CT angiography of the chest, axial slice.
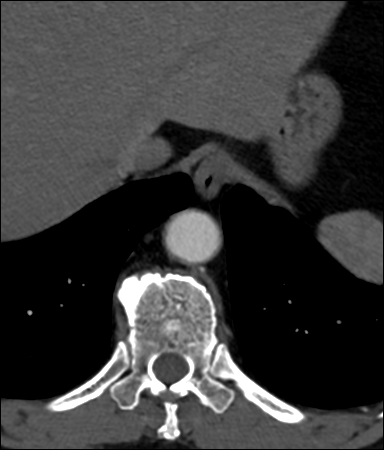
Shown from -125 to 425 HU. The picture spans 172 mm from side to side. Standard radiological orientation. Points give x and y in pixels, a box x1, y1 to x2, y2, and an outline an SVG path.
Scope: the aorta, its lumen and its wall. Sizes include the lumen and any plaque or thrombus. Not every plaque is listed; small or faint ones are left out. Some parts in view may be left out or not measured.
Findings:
Descending aorta x1=167 y1=212 x2=218 y2=261: no aneurysm, dissection or stenosis, diameter about 23 mm.
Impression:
No aneurysm, dissection or stenosis here.